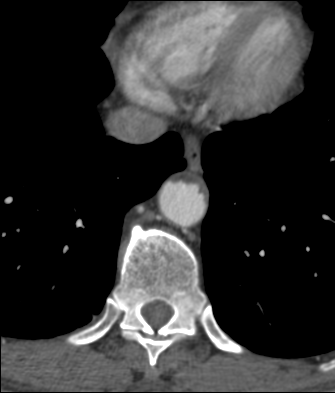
Axial CT angiography image of the chest.
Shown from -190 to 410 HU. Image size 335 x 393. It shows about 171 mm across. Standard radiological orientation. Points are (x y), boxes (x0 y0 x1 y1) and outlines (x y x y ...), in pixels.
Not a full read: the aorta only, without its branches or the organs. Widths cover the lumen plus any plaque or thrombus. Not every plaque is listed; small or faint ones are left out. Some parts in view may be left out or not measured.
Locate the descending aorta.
(160 170 209 226).
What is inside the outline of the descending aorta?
Patent lumen: outline (168 182 197 185 197 192 202 194 205 207 195 222 183 226 168 218 161 210 160 195), along the right posterior wall. Non-calcified wall material: outline (182 170 193 170 205 179 209 187 207 204 204 203 203 194 198 192 197 184 170 180), on the left anterior side, about 10 HU.
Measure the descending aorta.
Measuring 29 by 25 mm.
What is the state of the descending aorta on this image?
No aneurysm, dissection or stenosis.